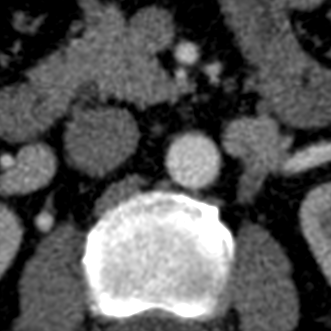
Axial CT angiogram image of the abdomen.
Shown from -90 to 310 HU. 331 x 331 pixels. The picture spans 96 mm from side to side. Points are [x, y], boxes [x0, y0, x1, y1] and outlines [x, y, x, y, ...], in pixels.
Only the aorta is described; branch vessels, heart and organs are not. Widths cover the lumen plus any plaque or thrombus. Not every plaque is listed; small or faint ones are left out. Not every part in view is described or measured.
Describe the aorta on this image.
Abdominal aorta: [167, 135, 217, 185]
- finding: not aneurysmal, dissected or narrowed
- size: about 15 mm across